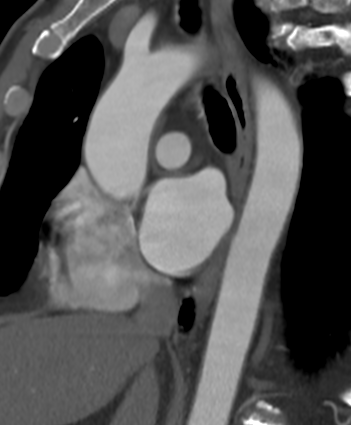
Oblique sagittal (candy-cane) CT angiography reformat of the thoracic aorta.
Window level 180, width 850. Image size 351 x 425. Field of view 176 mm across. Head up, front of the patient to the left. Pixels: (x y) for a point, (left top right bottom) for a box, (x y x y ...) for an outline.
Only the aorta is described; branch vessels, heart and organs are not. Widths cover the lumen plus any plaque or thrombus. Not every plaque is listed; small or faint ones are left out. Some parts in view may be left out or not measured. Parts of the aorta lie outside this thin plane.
Findings:
Aorta from the ascending part to the arch outline (140 46 147 46 148 53 168 50 189 53 194 59 194 66 154 118 148 134 144 175 140 187 102 187 94 177 86 159 85 146 89 127 96 106 123 67 125 52): no aneurysm, dissection or stenosis, greatest width here about 30 mm.
Aorta from the descending thoracic part to the diaphragm outline (262 86 275 90 289 111 299 144 295 184 288 209 267 258 254 319 225 422 223 424 189 424 199 394 228 259 231 256 235 238 239 234 255 177 259 148 258 91 262 89): single lumen, without aneurysm or stenosis, up to about 21 mm wide on this picture.
Impression:
No aneurysm, dissection or stenosis here.